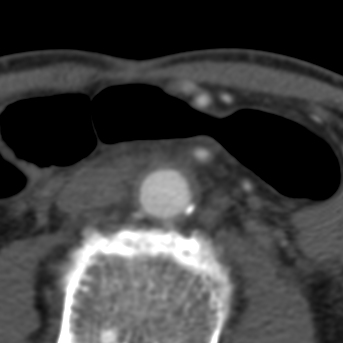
Axial CT angiography image of the abdomen.
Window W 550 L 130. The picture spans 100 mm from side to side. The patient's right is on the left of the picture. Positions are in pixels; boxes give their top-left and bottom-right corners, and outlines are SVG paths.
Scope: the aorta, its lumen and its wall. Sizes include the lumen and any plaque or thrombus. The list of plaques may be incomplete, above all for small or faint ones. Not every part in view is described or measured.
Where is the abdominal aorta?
Outline M156 162L179 164L198 181L193 211L179 223H151L137 209V183Z.
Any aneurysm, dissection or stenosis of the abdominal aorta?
Single lumen, without aneurysm or stenosis.
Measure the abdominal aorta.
Measuring 19 by 18 mm.
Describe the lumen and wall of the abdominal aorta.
Patent lumen: outline M158 169L179 171L189 184L192 203L186 214L173 217V223L140 212L141 181Z. Non-calcified wall material: (x=193, y=182), on the left side.